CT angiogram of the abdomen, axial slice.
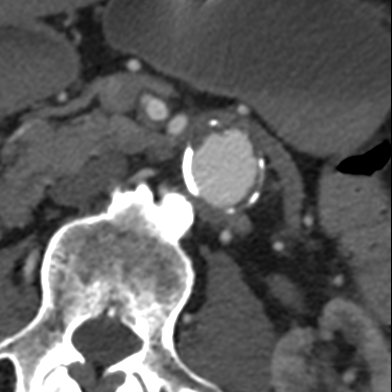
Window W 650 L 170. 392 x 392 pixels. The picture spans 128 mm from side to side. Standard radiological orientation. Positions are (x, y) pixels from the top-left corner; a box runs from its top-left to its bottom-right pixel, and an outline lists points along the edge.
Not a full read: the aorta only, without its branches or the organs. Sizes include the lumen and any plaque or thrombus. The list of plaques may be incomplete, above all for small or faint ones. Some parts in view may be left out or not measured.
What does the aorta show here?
Abdominal aorta: (183, 124)-(264, 213)
- finding: wider than usual
- size: about 28 mm across
- lumen: outline (234, 130) (249, 144) (249, 155) (256, 161) (254, 177) (234, 203) (214, 205) (201, 195) (195, 182) (193, 159) (210, 136) (224, 136)
- non-calcified plaque or thrombus: outline (209, 129) (213, 134) (195, 149) (191, 138) (199, 130), on the right anterior side; (241, 203), on the left posterior side
- wall calcification: (187, 162), along the right wall; (255, 196), on the left posterior side; (261, 163), on the left side